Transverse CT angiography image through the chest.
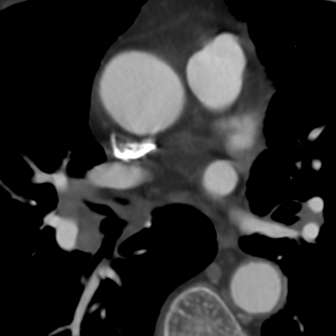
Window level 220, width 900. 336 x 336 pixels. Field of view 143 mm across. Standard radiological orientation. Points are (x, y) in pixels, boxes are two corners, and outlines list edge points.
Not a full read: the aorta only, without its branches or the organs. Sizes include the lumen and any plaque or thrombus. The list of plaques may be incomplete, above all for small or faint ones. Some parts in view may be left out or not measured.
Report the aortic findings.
Proximal ascending aorta: (100, 52)-(182, 132)
- finding: slightly wide (borderline), with no dissection or stenosis
- size: 37 x 33 mm
Descending aorta: (231, 262)-(280, 312)
- finding: single lumen, without aneurysm or stenosis
- size: measuring 22 by 21 mm
- lumen: about 350 HU